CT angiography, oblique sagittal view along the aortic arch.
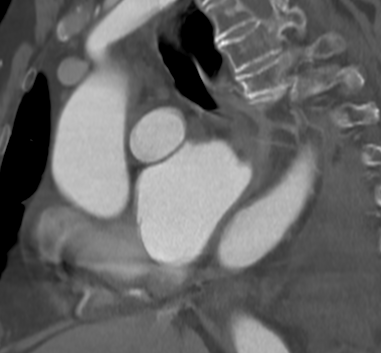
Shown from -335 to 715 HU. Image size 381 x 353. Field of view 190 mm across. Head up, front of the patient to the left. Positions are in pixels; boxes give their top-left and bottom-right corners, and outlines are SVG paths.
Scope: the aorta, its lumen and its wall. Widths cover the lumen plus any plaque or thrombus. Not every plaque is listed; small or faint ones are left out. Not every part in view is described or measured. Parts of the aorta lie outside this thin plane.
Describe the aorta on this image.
Ascending aorta x1=53 y1=71 x2=128 y2=213: borderline calibre; not dissected or narrowed, greatest width here about 36 mm.
Descending aorta outline M302 158L303 161L307 160L309 180L301 207L294 218L273 246L255 261L245 266H226L219 253V247L237 214L267 197L276 187H279Z: no aneurysm, dissection or stenosis, up to about 22 mm wide on this picture.
Abdominal aorta x1=235 y1=319 x2=287 y2=352: single lumen, without aneurysm or stenosis, only partly in this plane. Non-calcified wall material: (x=263, y=324); (x=277, y=334).